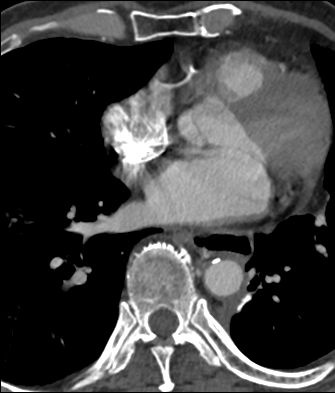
Transverse CT angiography image through the chest.
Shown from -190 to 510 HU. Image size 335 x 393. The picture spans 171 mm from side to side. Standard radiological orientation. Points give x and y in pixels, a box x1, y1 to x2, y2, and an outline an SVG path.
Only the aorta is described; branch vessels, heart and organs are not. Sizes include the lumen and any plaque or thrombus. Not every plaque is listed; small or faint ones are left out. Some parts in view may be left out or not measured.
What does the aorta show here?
Descending aorta: outline M215 257L235 258L244 266L247 273V285L244 292L230 302L213 300L203 290L204 266Z
- finding: single lumen, without aneurysm or stenosis
- size: 24 x 24 mm
- contrast-filled lumen: outline M220 261L233 262L239 267L241 274L237 289L224 295L216 294L206 283V271L212 264L215 265Z, about 260 HU
- non-calcified plaque or thrombus: outline M233 258L244 266L247 273V285L244 292L230 302H218L211 299L203 290V282L219 296L229 295L240 286L241 269L232 261Z, along the left posterior wall, near 60 HU
- calcified plaque: (x=216, y=260), on the right anterior side